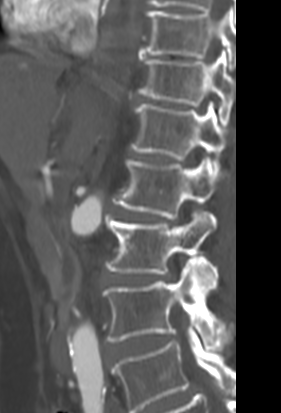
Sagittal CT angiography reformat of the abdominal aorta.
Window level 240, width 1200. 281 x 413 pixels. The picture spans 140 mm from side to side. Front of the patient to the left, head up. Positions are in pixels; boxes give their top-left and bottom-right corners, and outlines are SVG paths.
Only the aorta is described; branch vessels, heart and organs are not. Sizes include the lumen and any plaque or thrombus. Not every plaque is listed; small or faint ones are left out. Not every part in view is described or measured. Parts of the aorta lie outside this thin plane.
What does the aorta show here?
Abdominal aorta outline M99 181L107 185L105 200L99 202L100 223L96 230H91L89 233H77L71 224L74 207L90 198V187Z: single lumen, without aneurysm or stenosis, cut off-center by this plane. Patent lumen: (x=86, y=218), near 500 HU. Non-calcified plaque or thrombus: outline M99 181L106 184L107 195L104 200H98L95 195L91 194L90 187Z, about 90 HU.
Abdominal aorta x1=66 y1=324 x2=103 y2=383: single lumen, without aneurysm or stenosis, up to about 14 mm wide on this picture. Wall calcification: (x=71, y=352); (x=75, y=368).